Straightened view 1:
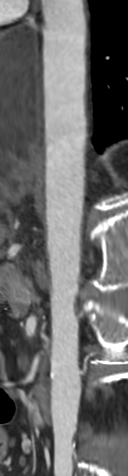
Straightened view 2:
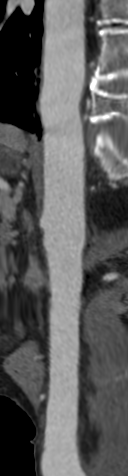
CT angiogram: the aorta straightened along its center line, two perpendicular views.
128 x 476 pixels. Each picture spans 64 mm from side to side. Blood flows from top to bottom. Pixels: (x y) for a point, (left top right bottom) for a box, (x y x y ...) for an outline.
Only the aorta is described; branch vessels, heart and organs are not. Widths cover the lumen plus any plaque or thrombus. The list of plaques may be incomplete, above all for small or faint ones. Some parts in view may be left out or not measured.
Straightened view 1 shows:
Aorta from the descending thoracic part to the abdominal part: outline (45 0 81 0 84 22 83 196 78 232 77 292 72 301 78 313 75 316 78 327 76 364 80 386 75 430 71 437 74 455 71 475 55 475 54 469 56 446 50 376 53 283 46 222)
- finding: no aneurysm, dissection or stenosis
- size: greatest width here about 20 mm
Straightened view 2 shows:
Aorta from the descending thoracic part to the abdominal part: outline (47 0 82 0 83 6 84 73 78 115 83 146 84 229 77 296 74 441 76 460 84 475 47 475 44 463 53 309 45 230 40 225 45 209 46 133 41 108 53 106 41 104)
- finding: not aneurysmal, dissected or narrowed
- size: up to about 20 mm wide on this picture
Conclusion:
No aneurysm, dissection or stenosis here.